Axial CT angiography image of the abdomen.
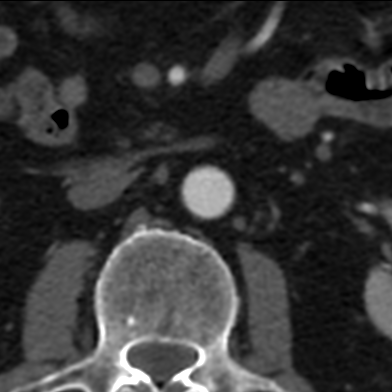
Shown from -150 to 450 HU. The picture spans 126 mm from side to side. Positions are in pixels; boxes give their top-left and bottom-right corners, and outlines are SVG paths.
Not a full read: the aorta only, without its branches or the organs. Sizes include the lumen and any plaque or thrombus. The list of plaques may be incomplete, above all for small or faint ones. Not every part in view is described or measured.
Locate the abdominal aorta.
Outline M205 167H213L231 182V201L214 216L196 214L184 200L186 178Z.
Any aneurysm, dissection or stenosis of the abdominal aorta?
Not aneurysmal, dissected or narrowed.
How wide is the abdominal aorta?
Measuring 16 by 15 mm.
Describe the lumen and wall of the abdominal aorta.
Lumen: near 270 HU.